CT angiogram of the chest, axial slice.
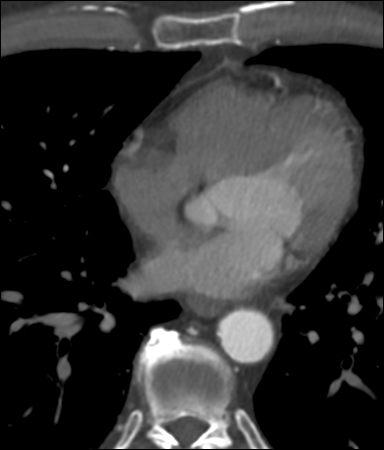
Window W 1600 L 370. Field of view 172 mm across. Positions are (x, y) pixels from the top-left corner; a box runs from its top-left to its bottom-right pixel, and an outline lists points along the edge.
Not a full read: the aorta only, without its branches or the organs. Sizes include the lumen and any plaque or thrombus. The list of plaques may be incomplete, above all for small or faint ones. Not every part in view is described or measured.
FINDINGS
Descending thoracic aorta (219, 309)-(272, 362): not aneurysmal, dissected or narrowed, about 24 mm across. Contrast-filled lumen: about 790 HU.
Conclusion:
No aneurysm, dissection or stenosis here.